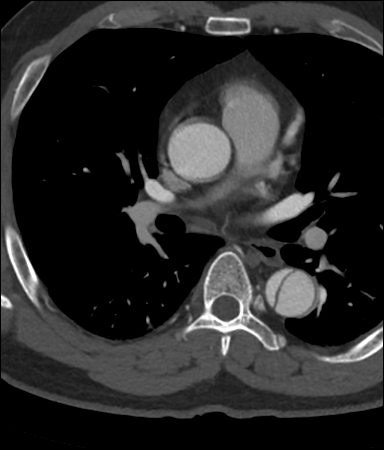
Transverse CT angiography image through the chest.
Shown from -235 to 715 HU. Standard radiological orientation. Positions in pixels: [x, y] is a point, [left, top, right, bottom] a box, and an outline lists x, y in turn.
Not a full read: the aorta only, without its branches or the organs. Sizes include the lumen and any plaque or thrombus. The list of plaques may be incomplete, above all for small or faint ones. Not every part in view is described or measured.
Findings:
Ascending aorta [168, 123, 230, 180]: no dissection or stenosis seen.
Descending thoracic aorta [266, 269, 314, 315]: dissection, with two lumens. True lumen: [273, 284], along the right wall, about 400 HU. False lumen: outline [290, 269, 293, 270, 293, 273, 296, 270, 305, 273, 314, 287, 314, 299, 311, 305, 305, 312, 298, 315, 283, 315, 279, 312, 285, 296], along the left wall, about 370 HU.
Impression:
Dissection of the descending thoracic aorta.